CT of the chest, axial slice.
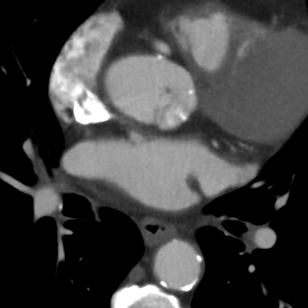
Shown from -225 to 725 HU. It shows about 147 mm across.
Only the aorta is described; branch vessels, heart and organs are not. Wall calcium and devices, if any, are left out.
Aortic parts shown: proximal ascending aorta and descending thoracic aorta.
Summary:
This is an arterial-phase CT angiogram. The aortic blood measures about 370 HU. No aneurysm or dissection.